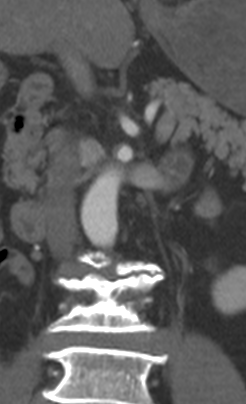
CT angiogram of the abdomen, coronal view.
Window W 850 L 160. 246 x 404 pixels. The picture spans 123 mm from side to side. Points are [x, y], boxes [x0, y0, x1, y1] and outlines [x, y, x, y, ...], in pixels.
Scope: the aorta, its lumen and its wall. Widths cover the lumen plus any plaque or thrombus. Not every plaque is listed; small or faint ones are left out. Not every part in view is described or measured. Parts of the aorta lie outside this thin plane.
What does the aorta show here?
Abdominal aorta: [82, 176, 117, 243]
- finding: single lumen, without aneurysm or stenosis
- size: up to about 16 mm wide on this picture